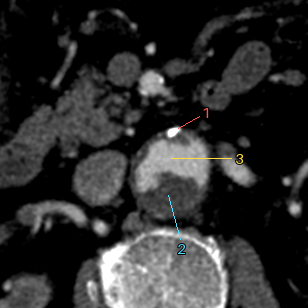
Axial CT angiography image of the abdomen.
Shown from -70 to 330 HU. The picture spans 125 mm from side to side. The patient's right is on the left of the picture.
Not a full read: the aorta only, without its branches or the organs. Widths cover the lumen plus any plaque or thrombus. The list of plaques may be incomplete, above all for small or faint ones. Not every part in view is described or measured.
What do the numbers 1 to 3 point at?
1. Calcified plaque in the abdominal aorta.
2. Non-calcified wall material in the abdominal aorta.
3. Lumen of the abdominal aorta.
Aneurysm of the abdominal aorta. Calcified and non-calcified wall material.